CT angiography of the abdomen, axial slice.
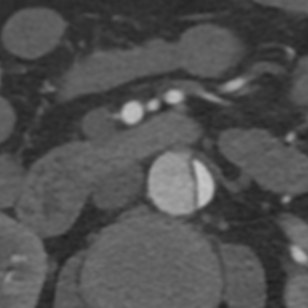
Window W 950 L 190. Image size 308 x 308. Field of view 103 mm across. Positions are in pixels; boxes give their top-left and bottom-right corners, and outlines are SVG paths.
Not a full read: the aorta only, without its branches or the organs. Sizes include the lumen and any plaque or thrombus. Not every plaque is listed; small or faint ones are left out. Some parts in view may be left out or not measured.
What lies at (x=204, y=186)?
True lumen of the abdominal aorta.
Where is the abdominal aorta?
Outline M166 152H184L207 168L213 181V193L203 205L187 213H170L156 205L150 195L148 178L154 162Z.
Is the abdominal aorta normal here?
Dissected, with a true and a false lumen.
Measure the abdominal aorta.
About 21 mm across.
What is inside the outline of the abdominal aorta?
True lumen: outline M193 160H199L207 168L213 181V193L203 205L198 204L196 197Z, on the left side, near 420 HU. False lumen: (x=171, y=186), along the right wall, about 280 HU.